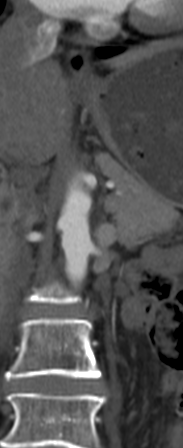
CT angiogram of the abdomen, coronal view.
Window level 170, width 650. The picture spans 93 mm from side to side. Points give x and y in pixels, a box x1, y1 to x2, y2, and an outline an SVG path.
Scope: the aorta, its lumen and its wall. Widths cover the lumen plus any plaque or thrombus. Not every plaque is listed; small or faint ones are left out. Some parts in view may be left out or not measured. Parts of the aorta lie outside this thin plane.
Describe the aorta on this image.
Abdominal aorta: x1=63 y1=188 x2=89 y2=278
- finding: single lumen, without aneurysm or stenosis
- size: only partly in this plane